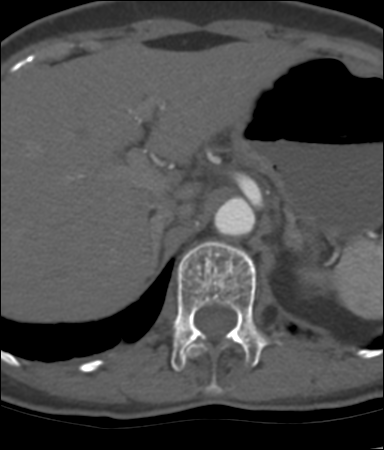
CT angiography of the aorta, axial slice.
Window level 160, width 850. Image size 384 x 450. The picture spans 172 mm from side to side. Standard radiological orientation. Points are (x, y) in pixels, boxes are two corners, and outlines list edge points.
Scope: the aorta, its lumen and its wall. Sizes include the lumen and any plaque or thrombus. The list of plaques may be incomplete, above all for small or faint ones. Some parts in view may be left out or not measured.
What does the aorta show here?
Aorta: outline (231, 198) (242, 198) (252, 208) (254, 222) (250, 231) (225, 234) (216, 227) (215, 213)
- finding: single lumen, without aneurysm or stenosis
- size: 18 x 16 mm
- contrast-filled lumen: near 360 HU